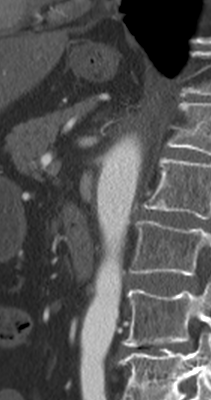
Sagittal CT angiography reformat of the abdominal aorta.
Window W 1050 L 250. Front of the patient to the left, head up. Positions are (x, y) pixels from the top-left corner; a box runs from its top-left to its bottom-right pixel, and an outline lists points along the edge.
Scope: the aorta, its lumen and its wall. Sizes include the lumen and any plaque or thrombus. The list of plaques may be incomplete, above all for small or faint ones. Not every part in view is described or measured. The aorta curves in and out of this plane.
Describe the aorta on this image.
Abdominal aorta: outline (125, 138) (137, 142) (140, 151) (152, 152) (143, 168) (142, 190) (136, 190) (131, 200) (115, 256) (120, 274) (118, 326) (102, 361) (82, 362) (83, 324) (109, 254) (105, 233) (99, 228) (95, 175) (104, 166) (104, 152)
- finding: single lumen, without aneurysm or stenosis
- size: only partly in this plane
- non-calcified wall material: (98, 174); (143, 164)